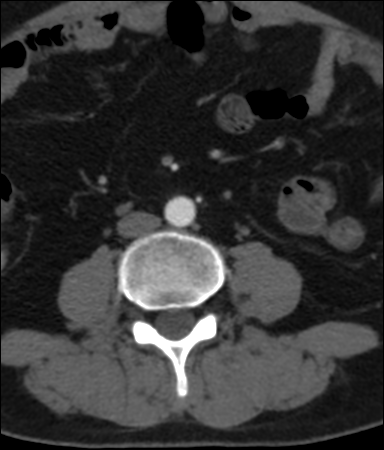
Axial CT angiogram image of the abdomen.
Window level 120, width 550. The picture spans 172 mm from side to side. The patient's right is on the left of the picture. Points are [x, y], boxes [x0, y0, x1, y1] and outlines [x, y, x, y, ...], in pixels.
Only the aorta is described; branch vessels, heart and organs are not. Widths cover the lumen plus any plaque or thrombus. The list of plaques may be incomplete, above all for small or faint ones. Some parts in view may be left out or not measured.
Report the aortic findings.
[{"segment": "abdominal aorta", "location": "outline [176, 198, 185, 198, 192, 204, 192, 218, 186, 224, 174, 224, 167, 218, 168, 204]", "finding": "not aneurysmal, dissected or narrowed", "size": "diameter about 12 mm", "contrast-filled lumen": "near 250 HU"}]